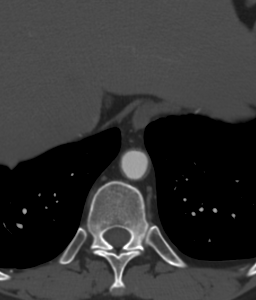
Axial CT angiography image of the chest.
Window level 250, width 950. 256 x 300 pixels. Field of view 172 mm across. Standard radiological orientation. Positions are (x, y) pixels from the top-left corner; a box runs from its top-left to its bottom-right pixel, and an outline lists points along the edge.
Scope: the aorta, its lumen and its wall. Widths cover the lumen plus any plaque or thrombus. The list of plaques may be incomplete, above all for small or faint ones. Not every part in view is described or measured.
Aorta:
Descending thoracic aorta (121, 151)-(147, 178): single lumen, without aneurysm or stenosis, about 19 mm across. Lumen: about 370 HU.
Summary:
No aneurysm, dissection or stenosis here.